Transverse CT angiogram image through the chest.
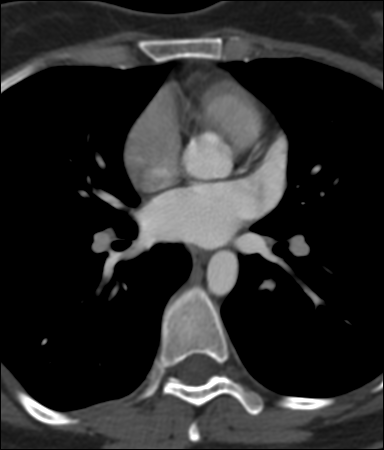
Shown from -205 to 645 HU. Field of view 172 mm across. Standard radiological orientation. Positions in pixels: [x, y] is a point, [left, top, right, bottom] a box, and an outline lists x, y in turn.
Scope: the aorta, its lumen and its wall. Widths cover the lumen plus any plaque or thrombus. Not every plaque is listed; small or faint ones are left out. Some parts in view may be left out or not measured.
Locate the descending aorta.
Outline [220, 251, 231, 252, 234, 255, 236, 275, 227, 291, 215, 293, 209, 289, 207, 270, 212, 256].
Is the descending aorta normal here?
Normal.
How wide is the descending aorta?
About 13 mm wide, cut at a slant.
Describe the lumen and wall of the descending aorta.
Contrast-filled lumen: about 340 HU.